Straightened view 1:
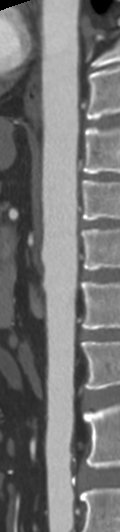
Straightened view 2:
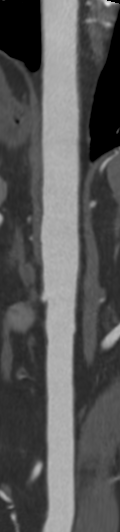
CT angiography: the aorta straightened along its center line, two perpendicular views.
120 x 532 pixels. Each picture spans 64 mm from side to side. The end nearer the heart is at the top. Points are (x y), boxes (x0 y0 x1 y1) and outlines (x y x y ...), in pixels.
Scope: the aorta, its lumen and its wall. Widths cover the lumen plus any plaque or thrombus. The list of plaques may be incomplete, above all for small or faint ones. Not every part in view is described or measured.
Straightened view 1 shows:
Aorta from the descending thoracic part to the abdominal part (42 0 78 531): no aneurysm, dissection or stenosis, greatest width here about 19 mm. Non-calcified plaque or thrombus: (72 449); (73 469). Wall calcification: (73 480).
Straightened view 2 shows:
Aorta from the descending thoracic part to the abdominal part (40 0 78 531): single lumen, without aneurysm or stenosis, greatest width here about 20 mm.
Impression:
No aneurysm, dissection or stenosis here. Atherosclerosis, with calcified plaque and non-calcified plaque or thrombus.